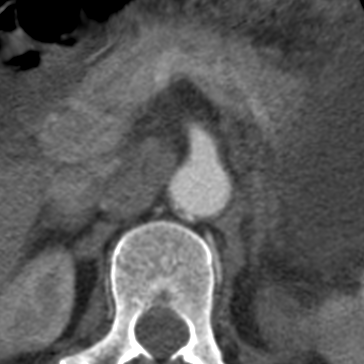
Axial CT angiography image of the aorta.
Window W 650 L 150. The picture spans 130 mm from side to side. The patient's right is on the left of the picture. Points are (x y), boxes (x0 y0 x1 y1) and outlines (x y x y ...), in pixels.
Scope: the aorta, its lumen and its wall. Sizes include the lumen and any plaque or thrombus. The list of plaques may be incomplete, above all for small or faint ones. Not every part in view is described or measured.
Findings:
Aorta (167 159 227 220): not aneurysmal, dissected or narrowed, diameter about 22 mm. Contrast-filled lumen: (201 187).
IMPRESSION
No aneurysm, dissection or stenosis here.